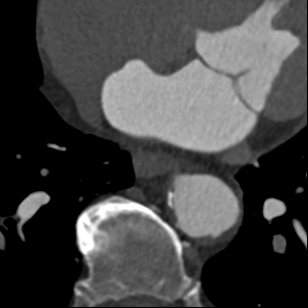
Transverse CT angiogram image through the chest.
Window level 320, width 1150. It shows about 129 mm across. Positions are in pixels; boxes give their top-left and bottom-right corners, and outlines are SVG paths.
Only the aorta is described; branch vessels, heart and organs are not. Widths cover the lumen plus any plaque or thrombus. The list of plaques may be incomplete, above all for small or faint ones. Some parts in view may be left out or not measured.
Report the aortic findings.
Descending aorta: x1=168 y1=171 x2=237 y2=237
- finding: not aneurysmal, dissected or narrowed
- size: measuring 30 by 26 mm
- non-calcified plaque or thrombus: (x=172, y=211), on the right side, near 50 HU
- calcified plaque: (x=170, y=195), along the right wall